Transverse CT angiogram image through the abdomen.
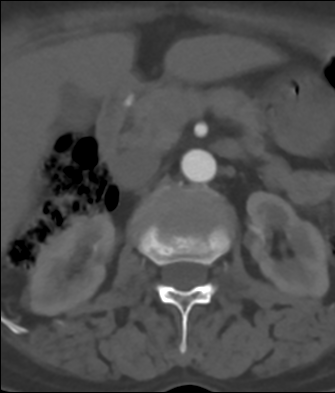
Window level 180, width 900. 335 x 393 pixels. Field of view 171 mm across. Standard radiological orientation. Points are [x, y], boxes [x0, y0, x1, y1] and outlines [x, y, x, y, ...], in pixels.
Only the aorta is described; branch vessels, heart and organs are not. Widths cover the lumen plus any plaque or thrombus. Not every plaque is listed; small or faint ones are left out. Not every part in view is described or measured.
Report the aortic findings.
[{"segment": "abdominal aorta", "location": "[183, 151, 214, 180]", "finding": "no aneurysm, dissection or stenosis", "size": "17 x 15 mm"}]